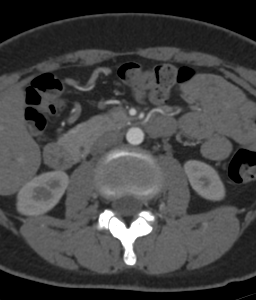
Axial CT angiography image of the abdomen.
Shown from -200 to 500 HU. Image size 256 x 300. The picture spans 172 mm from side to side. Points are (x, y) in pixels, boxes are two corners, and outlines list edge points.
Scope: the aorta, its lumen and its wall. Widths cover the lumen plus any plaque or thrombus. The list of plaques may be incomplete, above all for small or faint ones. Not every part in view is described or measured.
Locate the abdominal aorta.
Outline (132, 128) (138, 128) (142, 133) (142, 139) (138, 143) (131, 143) (127, 139) (127, 133).
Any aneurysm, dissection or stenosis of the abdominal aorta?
Unremarkable.
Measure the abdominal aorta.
11 x 11 mm.
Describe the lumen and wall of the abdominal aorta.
Patent lumen: near 280 HU.